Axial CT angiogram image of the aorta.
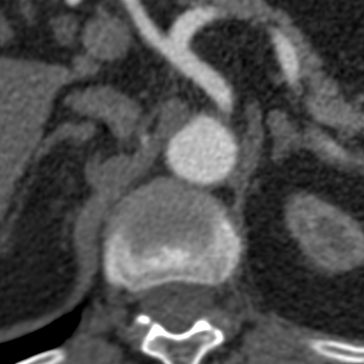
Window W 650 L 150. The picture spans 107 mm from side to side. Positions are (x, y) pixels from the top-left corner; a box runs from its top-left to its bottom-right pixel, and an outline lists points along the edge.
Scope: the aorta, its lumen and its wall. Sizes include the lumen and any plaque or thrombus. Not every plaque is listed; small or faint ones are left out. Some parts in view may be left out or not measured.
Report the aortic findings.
Aorta: outline (198, 118) (211, 118) (235, 142) (230, 169) (211, 181) (193, 181) (179, 174) (170, 162) (172, 139)
- finding: single lumen, without aneurysm or stenosis
- size: about 19 mm across
- lumen: about 300 HU